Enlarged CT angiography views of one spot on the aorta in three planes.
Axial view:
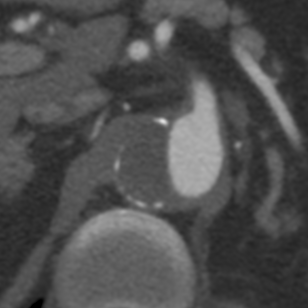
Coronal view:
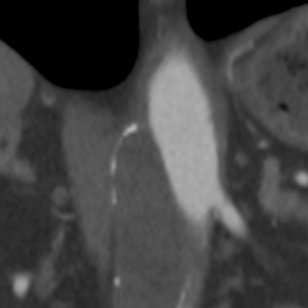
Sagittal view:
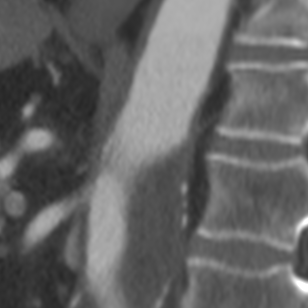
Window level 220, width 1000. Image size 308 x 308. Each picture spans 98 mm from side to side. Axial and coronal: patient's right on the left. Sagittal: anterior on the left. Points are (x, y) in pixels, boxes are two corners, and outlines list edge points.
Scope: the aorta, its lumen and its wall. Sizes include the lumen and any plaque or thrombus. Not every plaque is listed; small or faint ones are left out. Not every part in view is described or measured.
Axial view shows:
Aorta: outline (184, 115) (211, 117) (218, 124) (222, 147) (218, 175) (212, 186) (196, 197) (169, 207) (141, 207) (126, 197) (118, 182) (115, 168) (118, 147) (131, 130) (155, 117) (177, 120)
- finding: dissection
- size: measuring 36 by 28 mm
- true lumen: outline (184, 115) (211, 117) (218, 124) (222, 151) (218, 175) (212, 186) (197, 196) (182, 195) (175, 188) (168, 169) (170, 127), on the left side
- false lumen: outline (147, 123) (169, 131) (167, 169) (174, 188) (183, 196) (176, 205) (165, 207) (163, 201) (156, 201) (149, 207) (142, 199) (125, 193) (118, 182) (121, 154) (126, 150) (124, 137), along the right wall, about 30 HU
- calcified plaque: (163, 121), along the anterior wall
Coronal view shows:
Descending thoracic aorta: outline (170, 56) (184, 56) (189, 61) (210, 111) (194, 111) (193, 107) (150, 107) (151, 82)
- finding: single lumen, without aneurysm or stenosis
- size: cut off-center by this plane
Aorta from the diaphragm to the abdominal part: outline (150, 108) (193, 108) (194, 112) (210, 112) (220, 189) (214, 205) (206, 211) (208, 241) (202, 255) (205, 277) (193, 307) (116, 307) (114, 303) (116, 255) (120, 253) (122, 235) (116, 225) (112, 152) (120, 145) (122, 129) (127, 124) (150, 122)
- finding: dissection, with two lumens
- size: greatest width here about 33 mm
- true lumen: (187, 146)
- false lumen: (160, 251), about 30 HU
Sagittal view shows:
Descending thoracic aorta: outline (164, 0) (230, 0) (207, 83) (191, 115) (130, 95) (137, 65)
- finding: no aneurysm, dissection or stenosis
- size: up to about 22 mm wide on this picture
Aorta from the diaphragm to the abdominal part: outline (129, 96) (191, 116) (186, 138) (180, 144) (186, 148) (186, 225) (182, 227) (180, 260) (176, 262) (173, 281) (167, 283) (161, 307) (69, 307) (73, 304) (81, 267) (88, 264) (90, 196) (99, 176) (100, 149) (113, 126) (111, 117) (121, 115)
- finding: dissection
- size: up to about 30 mm wide on this picture
- true lumen: (144, 132)
- false lumen: (91, 299); (152, 230)
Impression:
Dissection of the aorta. Aortic wall calcification.